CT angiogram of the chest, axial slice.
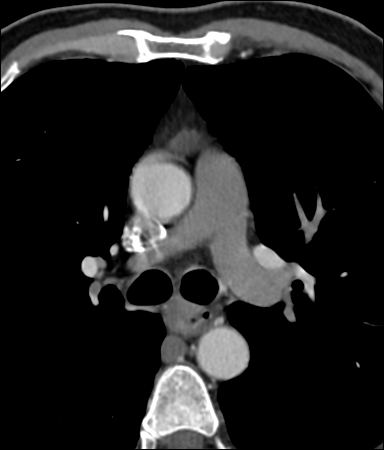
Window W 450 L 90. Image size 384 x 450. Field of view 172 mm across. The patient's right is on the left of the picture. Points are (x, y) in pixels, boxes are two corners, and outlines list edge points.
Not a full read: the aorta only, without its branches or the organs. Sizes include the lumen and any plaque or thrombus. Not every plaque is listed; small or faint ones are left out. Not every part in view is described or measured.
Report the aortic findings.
Ascending aorta (132, 165)-(189, 216): no aneurysm, dissection or stenosis, 27 x 23 mm.
Descending thoracic aorta (200, 329)-(246, 377): no aneurysm, dissection or stenosis, measuring 22 by 21 mm. Lumen: about 180 HU.